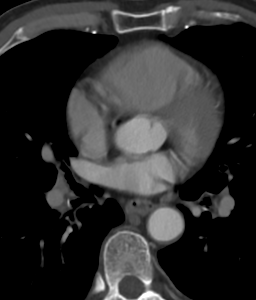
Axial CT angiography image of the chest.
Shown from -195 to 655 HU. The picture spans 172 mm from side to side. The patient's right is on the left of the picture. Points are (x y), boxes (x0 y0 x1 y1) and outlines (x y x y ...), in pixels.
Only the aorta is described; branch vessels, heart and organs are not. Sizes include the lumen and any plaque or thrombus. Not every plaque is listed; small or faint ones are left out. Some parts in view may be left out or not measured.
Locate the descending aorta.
(150 209 181 239).
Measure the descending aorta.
22 x 21 mm.
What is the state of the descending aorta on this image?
Not aneurysmal, dissected or narrowed.
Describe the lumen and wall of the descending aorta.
Patent lumen: about 340 HU.